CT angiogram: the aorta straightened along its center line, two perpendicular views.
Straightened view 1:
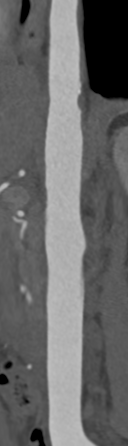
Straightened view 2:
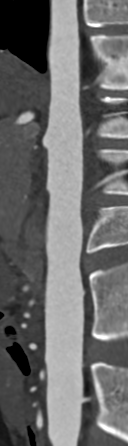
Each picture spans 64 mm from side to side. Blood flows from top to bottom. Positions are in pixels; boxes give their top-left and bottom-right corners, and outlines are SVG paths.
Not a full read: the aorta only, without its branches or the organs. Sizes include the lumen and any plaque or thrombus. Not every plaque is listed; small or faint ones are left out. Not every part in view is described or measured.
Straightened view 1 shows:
Aorta from the descending thoracic part to the abdominal part outline M53 0H76L78 79L83 82L75 98L81 142L78 220L84 245L79 259L78 282L82 306L78 403L80 428L88 442L82 445H53L50 432L46 141L52 99Z: no aneurysm, dissection or stenosis, greatest width here about 18 mm.
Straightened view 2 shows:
Aorta from the descending thoracic part to the abdominal part outline M53 0H75L77 28V111L81 128L78 272L82 327L81 401L75 445H54L49 436L46 309L51 192L48 188L50 150L44 144V137L50 126L52 101Z: no aneurysm, dissection or stenosis, up to about 18 mm wide on this picture.
IMPRESSION
No aneurysm, dissection or stenosis here.